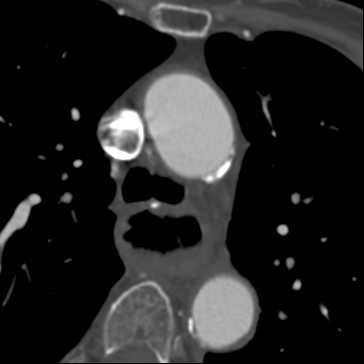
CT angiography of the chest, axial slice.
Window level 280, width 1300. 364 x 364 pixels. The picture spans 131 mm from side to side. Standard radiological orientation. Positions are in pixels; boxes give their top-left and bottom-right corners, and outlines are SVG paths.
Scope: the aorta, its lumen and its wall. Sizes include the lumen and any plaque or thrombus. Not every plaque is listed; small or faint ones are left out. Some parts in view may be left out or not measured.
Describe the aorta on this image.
[{"segment": "ascending aorta", "location": "x1=145 y1=74 x2=235 y2=181", "finding": "no aneurysm, dissection or stenosis", "size": "short axis about 29 mm (oblique cut)", "wall calcification": "(x=223, y=169), along the left posterior wall"},
{"segment": "descending aorta", "location": "x1=189 y1=279 x2=257 y2=348", "finding": "no aneurysm, dissection or stenosis", "size": "diameter about 25 mm", "non-calcified plaque or thrombus": "outline M253 320L257 322L255 331L244 343L234 347L232 343L249 329Z, on the left posterior side", "wall calcification": "(x=190, y=327), on the right side"}]